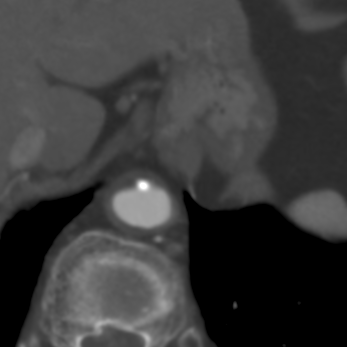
Axial CT angiogram image of the aorta.
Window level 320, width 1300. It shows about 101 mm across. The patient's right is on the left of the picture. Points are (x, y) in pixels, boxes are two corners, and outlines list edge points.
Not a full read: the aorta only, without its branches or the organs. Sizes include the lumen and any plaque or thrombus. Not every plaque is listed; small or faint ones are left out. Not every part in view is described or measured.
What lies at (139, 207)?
Contrast-filled lumen of the aorta.
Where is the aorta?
(104, 169)-(179, 235).
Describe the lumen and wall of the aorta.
Contrast-filled lumen: (139, 207). Non-calcified plaque or thrombus: outline (132, 169) (148, 169) (150, 173) (139, 177) (130, 189) (118, 191) (112, 197) (112, 209) (123, 222) (153, 229) (153, 235) (130, 235) (106, 213) (106, 190), along the right wall; (175, 208), on the left side. Wall calcification: (143, 185), along the left anterior wall.
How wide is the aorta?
Measuring 22 by 19 mm.
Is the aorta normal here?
No aneurysm, dissection or stenosis.